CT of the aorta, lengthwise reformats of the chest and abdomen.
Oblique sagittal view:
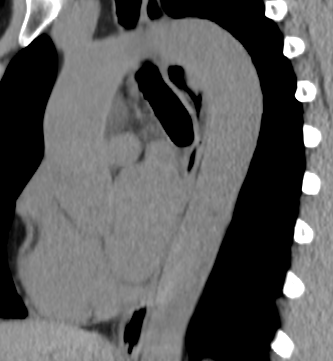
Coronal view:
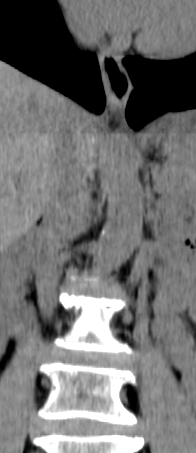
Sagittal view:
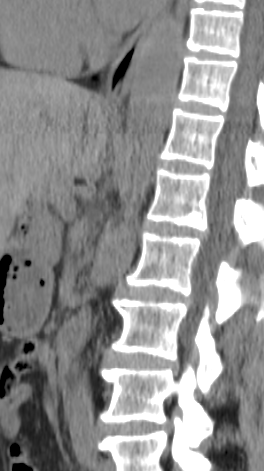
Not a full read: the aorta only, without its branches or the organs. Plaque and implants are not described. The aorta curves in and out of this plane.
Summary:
No intravenous contrast. The aortic blood measures about 50 HU. No aortic aneurysm.